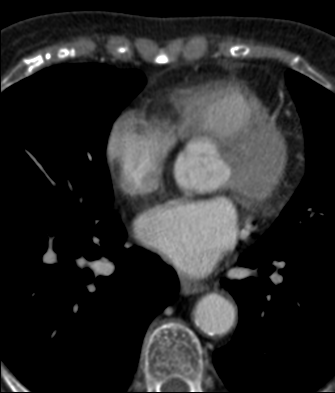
Axial CT angiography image of the chest.
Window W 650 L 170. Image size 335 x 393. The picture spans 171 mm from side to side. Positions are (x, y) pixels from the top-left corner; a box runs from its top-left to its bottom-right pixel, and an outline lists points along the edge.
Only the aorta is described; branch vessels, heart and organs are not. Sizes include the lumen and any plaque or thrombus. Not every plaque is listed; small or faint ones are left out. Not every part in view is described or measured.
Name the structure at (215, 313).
Lumen of the descending aorta.
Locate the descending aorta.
(194, 295)-(233, 334).
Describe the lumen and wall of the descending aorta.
Lumen: near 270 HU. Wall calcification: (211, 333), on the posterior side.
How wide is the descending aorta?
Measuring 20 by 20 mm.
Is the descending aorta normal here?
Single lumen, without aneurysm or stenosis.